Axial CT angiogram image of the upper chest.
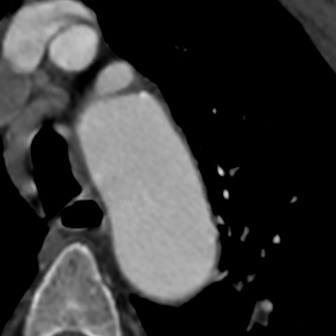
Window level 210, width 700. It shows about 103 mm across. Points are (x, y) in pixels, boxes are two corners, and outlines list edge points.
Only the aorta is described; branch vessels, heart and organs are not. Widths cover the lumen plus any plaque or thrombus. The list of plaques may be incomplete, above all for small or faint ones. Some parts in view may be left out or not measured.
Findings:
Aortic arch outline (119, 73) (129, 73) (137, 90) (146, 90) (162, 104) (193, 159) (210, 215) (215, 220) (215, 275) (184, 299) (162, 302) (148, 297) (124, 277) (113, 251) (106, 204) (91, 183) (78, 144) (76, 121) (95, 84): single lumen, without aneurysm or stenosis, cut lengthwise, about 32 mm wide.
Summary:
No aneurysm, dissection or stenosis here.